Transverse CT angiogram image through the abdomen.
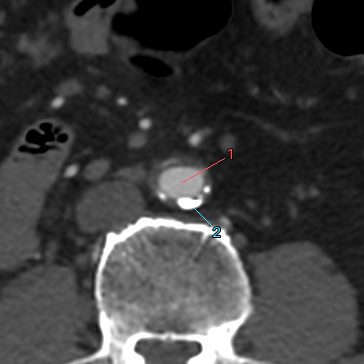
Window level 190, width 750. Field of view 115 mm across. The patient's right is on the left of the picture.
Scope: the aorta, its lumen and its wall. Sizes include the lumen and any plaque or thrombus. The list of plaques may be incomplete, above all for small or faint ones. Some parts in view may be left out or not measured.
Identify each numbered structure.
1. Patent lumen of the abdominal aorta.
2. Wall calcification in the abdominal aorta.
No aneurysm, dissection or stenosis here. Atherosclerosis, with calcified plaque and non-calcified plaque or thrombus.